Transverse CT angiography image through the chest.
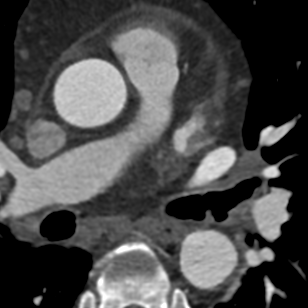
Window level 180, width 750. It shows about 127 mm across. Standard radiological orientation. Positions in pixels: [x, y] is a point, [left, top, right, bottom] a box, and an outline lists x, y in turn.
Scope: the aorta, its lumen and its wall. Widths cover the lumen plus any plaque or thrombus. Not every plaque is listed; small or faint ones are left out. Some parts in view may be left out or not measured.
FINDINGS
Ascending aorta [53, 59, 127, 126]: no aneurysm, dissection or stenosis, 31 x 28 mm. Contrast-filled lumen: near 360 HU.
Descending aorta [180, 229, 237, 288]: single lumen, without aneurysm or stenosis, diameter about 24 mm. Contrast-filled lumen: about 320 HU.
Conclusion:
No aneurysm, dissection or stenosis here.